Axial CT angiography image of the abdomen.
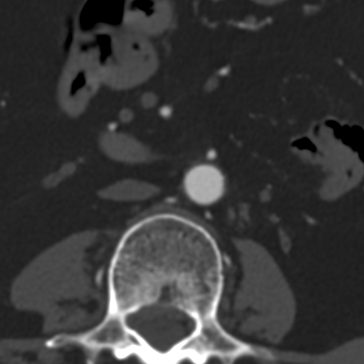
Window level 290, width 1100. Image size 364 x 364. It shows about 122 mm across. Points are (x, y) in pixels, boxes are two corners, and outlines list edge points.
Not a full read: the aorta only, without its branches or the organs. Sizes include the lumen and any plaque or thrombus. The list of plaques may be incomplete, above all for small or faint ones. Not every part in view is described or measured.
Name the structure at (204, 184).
Contrast-filled lumen of the abdominal aorta.
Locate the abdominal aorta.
Outline (200, 164) (214, 166) (224, 178) (222, 195) (208, 205) (192, 201) (183, 190) (185, 175).
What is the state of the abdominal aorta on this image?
No aneurysm, dissection or stenosis.
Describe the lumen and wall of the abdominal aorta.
Contrast-filled lumen: near 490 HU.
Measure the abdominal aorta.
Diameter about 14 mm.